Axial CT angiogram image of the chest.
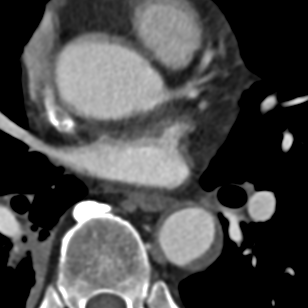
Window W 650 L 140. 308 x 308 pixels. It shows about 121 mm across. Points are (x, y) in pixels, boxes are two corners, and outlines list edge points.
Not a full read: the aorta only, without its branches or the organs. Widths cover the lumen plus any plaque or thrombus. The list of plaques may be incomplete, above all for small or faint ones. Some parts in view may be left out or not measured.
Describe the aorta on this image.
Ascending aorta: (58, 43)-(160, 117)
- finding: not aneurysmal, dissected or narrowed
- size: short axis about 29 mm (oblique cut)
- contrast-filled lumen: about 270 HU
Descending thoracic aorta: (160, 208)-(220, 269)
- finding: no aneurysm, dissection or stenosis
- size: 24 x 24 mm
- contrast-filled lumen: outline (188, 208) (199, 208) (210, 215) (213, 224) (212, 241) (196, 257) (178, 264) (163, 250) (160, 232) (174, 213), about 260 HU
- non-calcified wall material: outline (214, 219) (220, 227) (220, 250) (217, 256) (199, 269) (186, 269) (183, 265) (203, 253) (213, 241), on the left posterior side, near 30 HU